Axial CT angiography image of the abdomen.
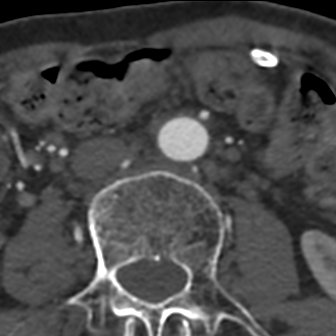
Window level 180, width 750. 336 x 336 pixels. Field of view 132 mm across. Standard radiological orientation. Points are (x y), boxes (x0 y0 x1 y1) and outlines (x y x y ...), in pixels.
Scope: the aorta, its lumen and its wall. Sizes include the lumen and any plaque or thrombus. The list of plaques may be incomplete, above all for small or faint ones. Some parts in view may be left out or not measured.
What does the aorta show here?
Abdominal aorta: (157 116 209 161)
- finding: single lumen, without aneurysm or stenosis
- size: about 19 mm across